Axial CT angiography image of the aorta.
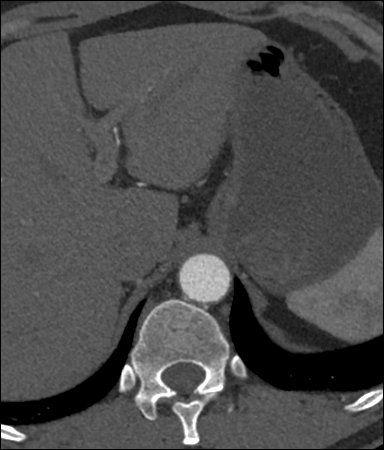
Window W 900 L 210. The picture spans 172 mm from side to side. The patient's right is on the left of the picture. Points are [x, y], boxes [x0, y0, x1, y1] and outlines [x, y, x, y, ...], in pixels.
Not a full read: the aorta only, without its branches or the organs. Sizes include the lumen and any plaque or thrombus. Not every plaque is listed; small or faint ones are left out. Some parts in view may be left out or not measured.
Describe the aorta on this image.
Aorta [180, 255, 228, 300]: single lumen, without aneurysm or stenosis, diameter about 22 mm.